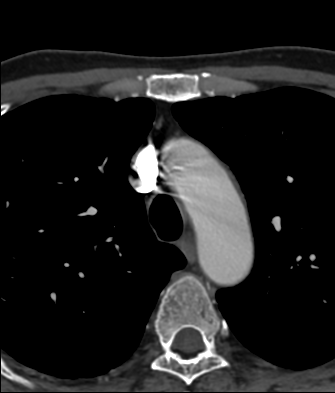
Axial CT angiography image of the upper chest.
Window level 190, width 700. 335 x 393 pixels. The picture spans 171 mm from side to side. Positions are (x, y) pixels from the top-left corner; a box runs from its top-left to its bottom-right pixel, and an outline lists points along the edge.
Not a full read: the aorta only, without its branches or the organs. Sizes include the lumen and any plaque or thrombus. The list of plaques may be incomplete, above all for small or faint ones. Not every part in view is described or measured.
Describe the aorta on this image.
Aortic arch outline (193, 152) (205, 152) (216, 162) (230, 181) (243, 207) (251, 243) (251, 260) (245, 273) (233, 282) (215, 281) (204, 270) (199, 260) (198, 235) (193, 219) (187, 211) (185, 203) (177, 194) (177, 190) (164, 177) (166, 160): not aneurysmal, dissected or narrowed, seen along its length, about 27 mm in width.